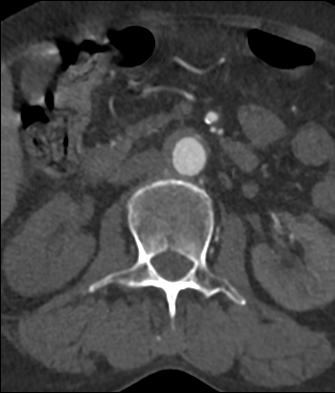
Axial CT angiogram image of the abdomen.
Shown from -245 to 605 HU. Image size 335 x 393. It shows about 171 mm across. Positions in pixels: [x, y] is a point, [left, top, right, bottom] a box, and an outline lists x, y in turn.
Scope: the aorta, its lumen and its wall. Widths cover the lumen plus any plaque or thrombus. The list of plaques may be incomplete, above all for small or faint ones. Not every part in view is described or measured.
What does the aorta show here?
Abdominal aorta: outline [182, 130, 196, 132, 205, 141, 207, 147, 207, 155, 202, 167, 192, 175, 179, 173, 168, 162, 165, 155, 168, 140, 176, 132]
- finding: single lumen, without aneurysm or stenosis
- size: measuring 23 by 22 mm
- patent lumen: outline [183, 138, 193, 138, 201, 144, 205, 152, 205, 161, 202, 167, 192, 175, 179, 173, 173, 164, 174, 148], along the left posterior wall
- non-calcified plaque or thrombus: outline [182, 130, 196, 132, 205, 141, 207, 149, 204, 150, 202, 144, 193, 137, 183, 137, 173, 148, 172, 163, 170, 164, 165, 155, 166, 143, 176, 132], on the right anterior side